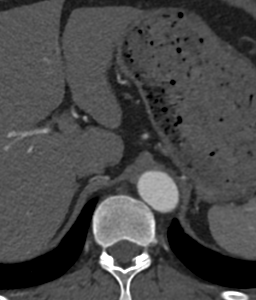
CT angiography of the aorta, axial slice.
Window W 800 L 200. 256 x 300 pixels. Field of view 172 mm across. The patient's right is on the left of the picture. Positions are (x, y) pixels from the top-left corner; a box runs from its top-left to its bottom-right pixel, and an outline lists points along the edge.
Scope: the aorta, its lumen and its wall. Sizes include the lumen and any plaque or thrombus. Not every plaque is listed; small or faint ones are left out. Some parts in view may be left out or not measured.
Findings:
Aorta outline (147, 171) (165, 173) (176, 186) (177, 202) (170, 210) (161, 211) (155, 209) (140, 195) (138, 191) (138, 181): not aneurysmal, dissected or narrowed, about 23 mm wide, cut at a slant. Patent lumen: about 340 HU.
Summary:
No aneurysm, dissection or stenosis here.